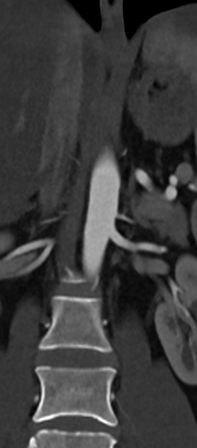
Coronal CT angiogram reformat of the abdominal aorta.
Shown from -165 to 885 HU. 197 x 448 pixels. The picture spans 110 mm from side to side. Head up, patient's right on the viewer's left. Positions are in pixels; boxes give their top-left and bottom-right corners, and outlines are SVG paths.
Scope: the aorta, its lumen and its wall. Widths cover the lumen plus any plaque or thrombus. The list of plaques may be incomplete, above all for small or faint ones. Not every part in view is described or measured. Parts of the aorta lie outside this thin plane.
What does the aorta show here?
Abdominal aorta outline M103 159L112 161L119 184L116 194L113 229L105 241L96 269H90L84 257L85 231L91 202V184L95 170Z: normal, up to about 15 mm wide on this picture.